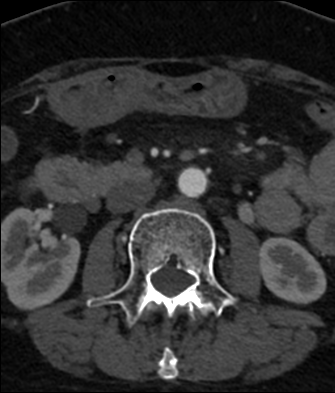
CT angiography of the abdomen, axial slice.
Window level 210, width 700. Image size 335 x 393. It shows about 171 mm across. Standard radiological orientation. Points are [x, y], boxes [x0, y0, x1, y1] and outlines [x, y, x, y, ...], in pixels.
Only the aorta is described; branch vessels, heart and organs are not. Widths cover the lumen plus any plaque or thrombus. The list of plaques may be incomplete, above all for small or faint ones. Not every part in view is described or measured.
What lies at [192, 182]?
Lumen of the abdominal aorta.
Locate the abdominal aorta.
Outline [186, 169, 198, 169, 205, 175, 205, 189, 201, 193, 187, 195, 179, 187, 179, 176].
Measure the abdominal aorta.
Diameter about 14 mm.
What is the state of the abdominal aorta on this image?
Single lumen, without aneurysm or stenosis.
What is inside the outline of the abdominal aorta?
Lumen: near 310 HU.